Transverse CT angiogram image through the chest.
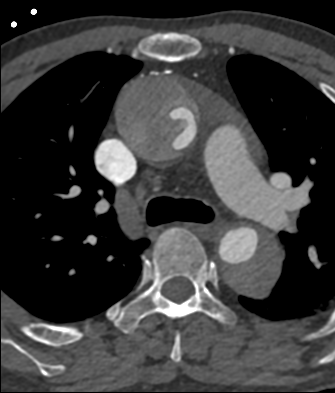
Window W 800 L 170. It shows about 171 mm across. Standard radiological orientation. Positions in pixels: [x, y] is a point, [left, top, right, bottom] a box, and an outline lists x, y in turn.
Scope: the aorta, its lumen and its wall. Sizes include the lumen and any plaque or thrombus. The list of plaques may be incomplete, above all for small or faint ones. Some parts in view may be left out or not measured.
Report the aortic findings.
[{"segment": "ascending aorta", "location": "[115, 75, 197, 158]", "finding": "dissection, with two lumens", "size": "44 x 42 mm", "true lumen": "[189, 129], on the left side, about 340 HU", "false lumen": "[143, 100], near 90 HU"},
{"segment": "descending thoracic aorta", "location": "[215, 220, 282, 296]", "finding": "dissected, with a true and a false lumen", "size": "40 x 33 mm", "true lumen": "outline [240, 228, 249, 228, 256, 232, 257, 241, 253, 253, 243, 261, 223, 260, 219, 253, 221, 240, 229, 231], on the right anterior side, about 330 HU", "false lumen": "[256, 275], nearly circumferential, about 80 HU"}]
The ascending aorta is involved: Stanford type A.